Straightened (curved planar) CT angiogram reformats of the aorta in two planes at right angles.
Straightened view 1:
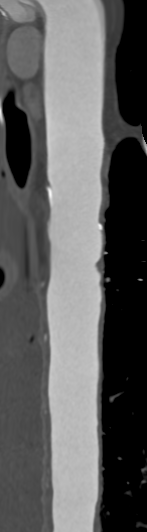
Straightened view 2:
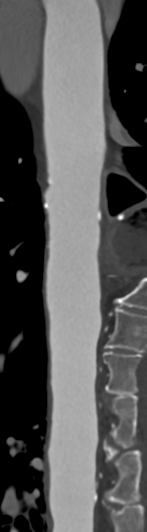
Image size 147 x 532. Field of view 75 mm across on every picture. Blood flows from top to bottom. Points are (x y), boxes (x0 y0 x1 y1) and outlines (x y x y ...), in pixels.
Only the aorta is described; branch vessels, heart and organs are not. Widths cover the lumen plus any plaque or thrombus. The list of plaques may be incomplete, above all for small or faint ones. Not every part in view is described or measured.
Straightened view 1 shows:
Aorta from the ascending part to the descending thoracic part outline (34 0 99 0 103 9 101 118 108 174 100 181 98 218 103 225 103 265 97 327 98 495 93 531 53 531 50 346 45 338 49 335 46 297 50 277 43 97 46 29 45 13): single lumen, without aneurysm or stenosis, up to about 30 mm wide on this picture. Non-calcified wall material: (100 263); (104 172). Wall calcification: (50 193); (99 226).
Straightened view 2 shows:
Aorta from the ascending part to the descending thoracic part outline (42 0 95 0 103 39 106 149 97 252 100 315 106 330 100 332 95 349 95 465 100 484 92 531 52 531 49 506 52 390 45 290 49 224 46 191 40 185 48 171 43 135 46 12): not aneurysmal, dissected or narrowed, greatest width here about 31 mm. Non-calcified wall material: (44 183). Wall calcification: (46 205); (50 181); (98 215).
Impression:
No aneurysm, dissection or stenosis here. Atherosclerosis, with calcified and non-calcified wall material.